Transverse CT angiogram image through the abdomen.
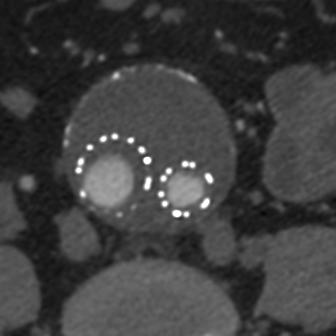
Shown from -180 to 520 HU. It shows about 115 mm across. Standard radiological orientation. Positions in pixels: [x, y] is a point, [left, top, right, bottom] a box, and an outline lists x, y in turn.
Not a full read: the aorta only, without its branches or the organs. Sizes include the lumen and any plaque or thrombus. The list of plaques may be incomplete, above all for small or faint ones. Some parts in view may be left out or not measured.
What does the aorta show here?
Abdominal aorta: [65, 67, 235, 227]
- finding: aneurysm
- size: about 56 mm across
- patent lumen: [113, 184], on the right posterior side; [187, 188], on the left posterior side
- non-calcified plaque or thrombus: [113, 211], on the right posterior side; [163, 113]
- wall calcification: [116, 75], along the right anterior wall
Bright stent struts ring the lumen.